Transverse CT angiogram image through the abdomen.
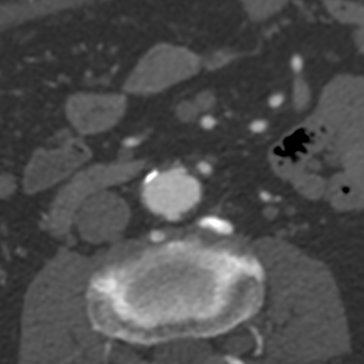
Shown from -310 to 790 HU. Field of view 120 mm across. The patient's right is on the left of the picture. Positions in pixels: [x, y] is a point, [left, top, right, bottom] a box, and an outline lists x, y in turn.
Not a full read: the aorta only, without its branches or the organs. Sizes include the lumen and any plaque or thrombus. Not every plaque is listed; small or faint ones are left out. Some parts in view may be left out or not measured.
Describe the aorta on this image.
Abdominal aorta [143, 163, 197, 215]: no aneurysm, dissection or stenosis, about 17 mm across. Non-calcified wall material: [165, 167], on the anterior side. Wall calcification: [150, 176], along the right anterior wall.